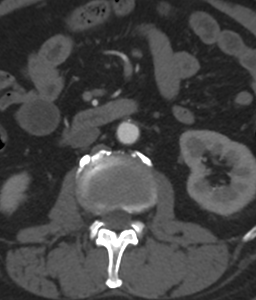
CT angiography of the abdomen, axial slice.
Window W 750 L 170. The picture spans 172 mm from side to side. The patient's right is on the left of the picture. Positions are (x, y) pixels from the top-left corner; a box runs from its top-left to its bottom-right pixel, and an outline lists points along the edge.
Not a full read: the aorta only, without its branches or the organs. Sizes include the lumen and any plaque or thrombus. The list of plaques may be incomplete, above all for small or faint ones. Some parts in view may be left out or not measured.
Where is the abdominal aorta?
Outline (123, 123) (131, 124) (137, 129) (137, 135) (132, 141) (124, 142) (120, 139) (119, 127).
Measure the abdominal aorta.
Diameter about 13 mm.
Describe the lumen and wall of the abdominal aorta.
Patent lumen: about 300 HU.
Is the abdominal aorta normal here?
No aneurysm, dissection or stenosis.